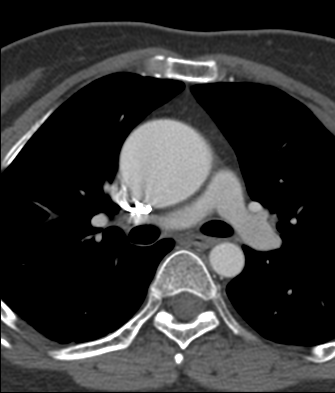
Transverse CT angiogram image through the chest.
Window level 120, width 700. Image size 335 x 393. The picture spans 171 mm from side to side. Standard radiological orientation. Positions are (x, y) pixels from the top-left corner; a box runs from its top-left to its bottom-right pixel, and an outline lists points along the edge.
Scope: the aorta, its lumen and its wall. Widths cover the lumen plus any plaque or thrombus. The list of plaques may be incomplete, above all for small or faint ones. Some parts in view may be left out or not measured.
Findings:
Ascending aorta (119, 119)-(211, 206): aneurysmal, 49 x 44 mm. Lumen: about 260 HU.
Descending thoracic aorta (210, 242)-(243, 277): single lumen, without aneurysm or stenosis, about 18 mm across. Lumen: near 260 HU.
Conclusion:
Aneurysm of the ascending aorta.